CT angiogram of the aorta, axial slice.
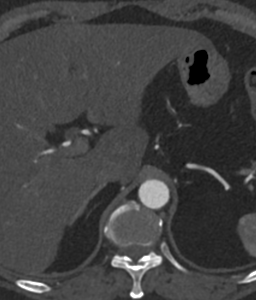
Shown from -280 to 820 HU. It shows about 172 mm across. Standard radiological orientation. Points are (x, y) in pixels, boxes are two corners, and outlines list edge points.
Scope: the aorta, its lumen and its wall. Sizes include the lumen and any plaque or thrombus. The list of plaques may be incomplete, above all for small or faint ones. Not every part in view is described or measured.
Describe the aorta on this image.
Aorta: (139, 179)-(168, 208)
- finding: not aneurysmal, dissected or narrowed
- size: diameter about 20 mm